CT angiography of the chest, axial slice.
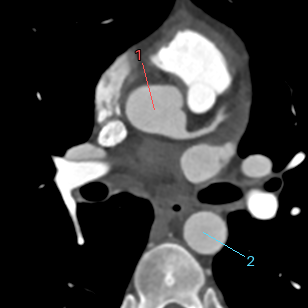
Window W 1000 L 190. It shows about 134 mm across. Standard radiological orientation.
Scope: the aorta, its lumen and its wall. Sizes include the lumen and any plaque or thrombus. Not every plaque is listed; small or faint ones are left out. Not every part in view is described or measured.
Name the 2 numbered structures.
1. Lumen of the ascending aorta.
2. Lumen of the descending thoracic aorta.
Normal aorta here.